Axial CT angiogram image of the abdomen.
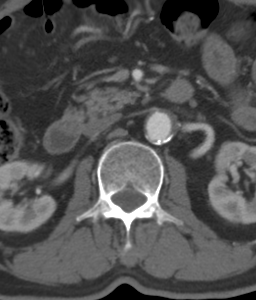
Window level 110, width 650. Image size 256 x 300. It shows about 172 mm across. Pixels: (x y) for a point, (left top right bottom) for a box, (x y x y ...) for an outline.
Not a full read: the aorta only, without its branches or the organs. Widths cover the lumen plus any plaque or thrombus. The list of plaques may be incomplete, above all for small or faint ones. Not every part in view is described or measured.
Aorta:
Abdominal aorta (143 109 179 143): single lumen, without aneurysm or stenosis, diameter about 24 mm. Patent lumen: (159 126), about 260 HU. Non-calcified plaque or thrombus: (173 122), along the left wall, near 40 HU. Wall calcification: (159 141), along the posterior wall.
IMPRESSION
No aneurysm, dissection or stenosis here. Atherosclerosis, with calcified and non-calcified wall material.